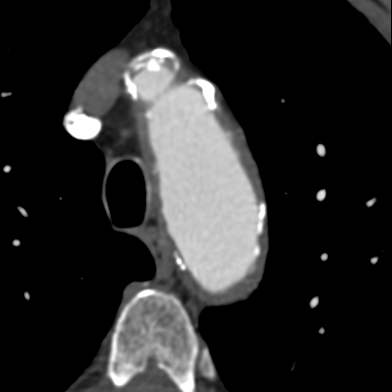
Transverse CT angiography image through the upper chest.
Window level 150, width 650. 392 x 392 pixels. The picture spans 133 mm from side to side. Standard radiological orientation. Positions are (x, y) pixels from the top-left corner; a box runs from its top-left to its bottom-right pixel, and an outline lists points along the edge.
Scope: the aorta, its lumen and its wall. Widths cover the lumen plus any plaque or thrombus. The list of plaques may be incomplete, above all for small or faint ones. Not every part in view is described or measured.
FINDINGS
Aortic arch outline (148, 49) (170, 49) (186, 75) (206, 79) (214, 85) (218, 107) (243, 136) (255, 176) (263, 187) (267, 227) (263, 270) (255, 286) (239, 298) (201, 298) (175, 264) (173, 242) (160, 220) (158, 184) (152, 172) (152, 160) (140, 141) (136, 107) (124, 93) (126, 63): wider than usual, cut lengthwise, about 35 mm wide. Contrast-filled lumen: outline (162, 67) (171, 72) (172, 87) (186, 85) (202, 93) (255, 197) (258, 234) (253, 239) (253, 263) (241, 279) (222, 290) (206, 289) (195, 278) (162, 212) (160, 172) (148, 127) (148, 119) (156, 113) (140, 97) (140, 87) (148, 79) (133, 81) (142, 69) (154, 77). Non-calcified wall material: (142, 123); (238, 142); (242, 287). Wall calcification: (161, 53); (179, 261); (208, 91); (262, 213).
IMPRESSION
Mild dilatation of the aortic arch. Calcified plaque and non-calcified plaque or thrombus.